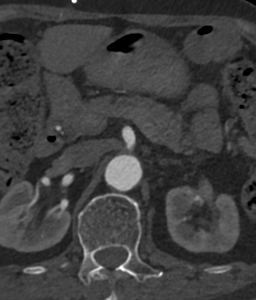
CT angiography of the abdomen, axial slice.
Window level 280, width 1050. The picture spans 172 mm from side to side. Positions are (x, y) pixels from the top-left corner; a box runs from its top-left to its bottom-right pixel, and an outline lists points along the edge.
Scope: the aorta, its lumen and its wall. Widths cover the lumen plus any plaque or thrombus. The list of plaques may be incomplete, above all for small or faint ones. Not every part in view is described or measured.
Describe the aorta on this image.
Abdominal aorta (105, 155)-(141, 190): no aneurysm, dissection or stenosis, diameter about 24 mm. Patent lumen: near 450 HU.